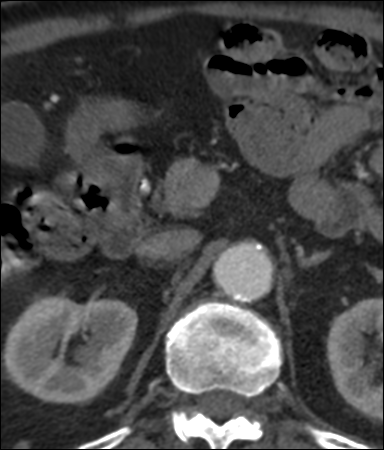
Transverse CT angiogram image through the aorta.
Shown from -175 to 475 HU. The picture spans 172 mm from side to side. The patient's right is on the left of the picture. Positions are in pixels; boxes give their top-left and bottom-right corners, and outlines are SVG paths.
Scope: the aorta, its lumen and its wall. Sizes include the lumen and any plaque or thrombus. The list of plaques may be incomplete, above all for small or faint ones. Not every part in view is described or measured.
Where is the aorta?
x1=215 y1=237 x2=272 y2=300.
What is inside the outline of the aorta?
Contrast-filled lumen: about 260 HU. Wall calcification: (x=238, y=296), on the posterior side; (x=245, y=299), along the posterior wall.
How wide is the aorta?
About 27 mm across.
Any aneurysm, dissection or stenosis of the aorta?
No aneurysm, dissection or stenosis.